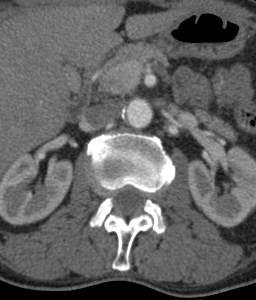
Transverse CT angiography image through the abdomen.
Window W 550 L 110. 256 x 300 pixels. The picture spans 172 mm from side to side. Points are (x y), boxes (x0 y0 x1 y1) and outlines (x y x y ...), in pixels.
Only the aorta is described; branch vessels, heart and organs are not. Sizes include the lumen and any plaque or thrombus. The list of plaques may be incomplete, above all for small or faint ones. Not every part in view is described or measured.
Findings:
Abdominal aorta outline (135 96 147 99 153 110 153 116 150 123 141 128 135 128 128 125 121 115 121 109 124 103): not aneurysmal, dissected or narrowed, 22 x 22 mm. Contrast-filled lumen: outline (136 99 143 100 151 112 149 121 140 127 136 127 129 122 126 111 129 104), about 230 HU.
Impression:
No aneurysm, dissection or stenosis here.